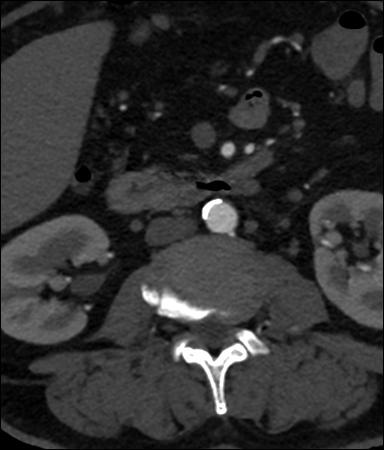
Transverse CT angiogram image through the abdomen.
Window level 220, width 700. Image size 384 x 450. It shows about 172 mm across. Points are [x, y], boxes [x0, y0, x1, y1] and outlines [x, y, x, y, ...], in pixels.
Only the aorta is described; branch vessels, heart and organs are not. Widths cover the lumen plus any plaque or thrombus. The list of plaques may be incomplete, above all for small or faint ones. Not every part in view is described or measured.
FINDINGS
Abdominal aorta outline [217, 197, 224, 197, 236, 215, 234, 226, 229, 231, 214, 231, 203, 220, 203, 208]: no aneurysm, dissection or stenosis, measuring 16 by 14 mm. Contrast-filled lumen: [222, 218], near 320 HU. Wall calcification: [205, 209], on the right anterior side.
Conclusion:
No aneurysm, dissection or stenosis here. Atherosclerosis, with calcified plaque.